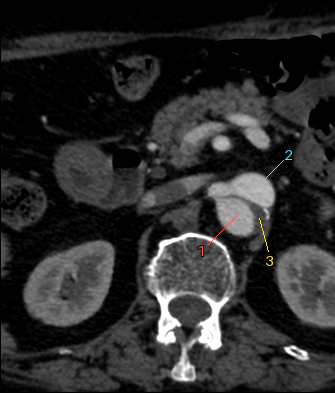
Axial CT angiography image of the aorta.
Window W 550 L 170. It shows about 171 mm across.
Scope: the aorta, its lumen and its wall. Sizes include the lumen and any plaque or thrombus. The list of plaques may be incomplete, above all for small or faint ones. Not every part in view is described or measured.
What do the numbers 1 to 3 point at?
1. False lumen of the aorta.
2. True lumen of the aorta.
3. Non-calcified plaque or thrombus in the aorta.
Dissection of the aorta.